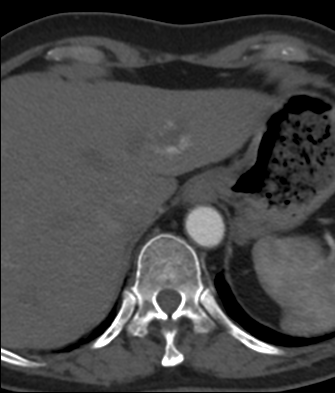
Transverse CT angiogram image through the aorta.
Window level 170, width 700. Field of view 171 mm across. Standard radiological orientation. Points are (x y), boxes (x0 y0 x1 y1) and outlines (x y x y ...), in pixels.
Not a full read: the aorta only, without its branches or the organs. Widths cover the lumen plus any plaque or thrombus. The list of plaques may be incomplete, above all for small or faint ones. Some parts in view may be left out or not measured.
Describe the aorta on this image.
Aorta outline (198 208 210 208 219 216 222 233 215 243 200 243 187 228 190 214): not aneurysmal, dissected or narrowed, measuring 20 by 17 mm.